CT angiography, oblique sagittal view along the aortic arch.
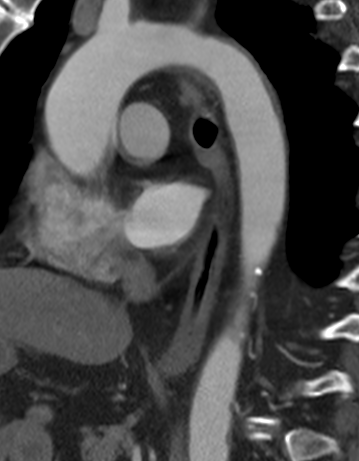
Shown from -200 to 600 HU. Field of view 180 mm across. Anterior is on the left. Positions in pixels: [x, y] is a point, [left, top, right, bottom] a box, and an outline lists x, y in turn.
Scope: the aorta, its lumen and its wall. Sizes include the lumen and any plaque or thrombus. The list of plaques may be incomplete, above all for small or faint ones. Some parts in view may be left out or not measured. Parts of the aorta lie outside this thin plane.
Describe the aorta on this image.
Aorta from the ascending part to the descending thoracic part outline [120, 15, 131, 25, 183, 27, 234, 47, 274, 93, 283, 133, 282, 204, 267, 254, 256, 265, 261, 274, 249, 273, 244, 254, 240, 159, 215, 76, 190, 63, 156, 64, 125, 87, 114, 114, 114, 138, 101, 151, 53, 148, 46, 118, 52, 86, 95, 36, 99, 20]: not aneurysmal, dissected or narrowed, up to about 34 mm wide on this picture. Non-calcified plaque or thrombus: outline [263, 80, 267, 81, 278, 103, 281, 113, 279, 121, 275, 117, 271, 101, 262, 84]. Calcified plaque: [258, 271].
Aorta from the descending thoracic part to the diaphragm [188, 338, 239, 460]: no aneurysm, dissection or stenosis, up to about 18 mm wide on this picture.